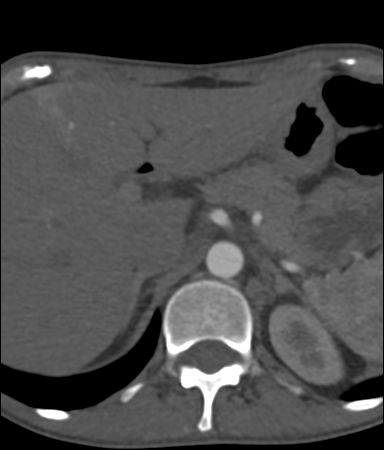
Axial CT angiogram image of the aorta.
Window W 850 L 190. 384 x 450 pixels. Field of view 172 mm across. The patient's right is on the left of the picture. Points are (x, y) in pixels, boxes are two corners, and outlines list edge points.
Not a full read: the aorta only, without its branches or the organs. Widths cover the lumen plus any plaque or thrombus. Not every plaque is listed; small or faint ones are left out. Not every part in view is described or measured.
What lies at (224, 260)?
Lumen of the aorta.
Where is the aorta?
Outline (216, 243) (231, 243) (240, 250) (242, 264) (230, 278) (215, 275) (207, 266) (207, 255).
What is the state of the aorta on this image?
Normal.
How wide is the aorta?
16 x 16 mm.
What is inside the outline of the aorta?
Lumen: near 310 HU.